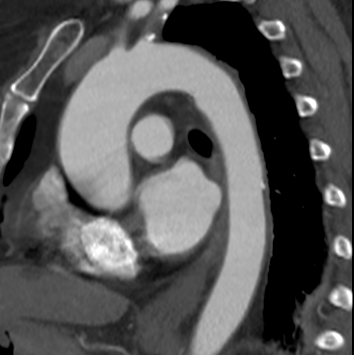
CT angiography, oblique sagittal view along the aortic arch.
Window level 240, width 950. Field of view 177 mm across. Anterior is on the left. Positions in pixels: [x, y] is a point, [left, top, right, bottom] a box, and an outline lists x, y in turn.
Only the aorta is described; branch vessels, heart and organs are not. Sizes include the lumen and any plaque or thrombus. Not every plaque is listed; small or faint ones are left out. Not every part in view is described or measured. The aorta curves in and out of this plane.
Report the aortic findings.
Aorta from the ascending part to the descending thoracic part outline [142, 36, 186, 46, 230, 77, 267, 187, 255, 287, 241, 320, 214, 354, 192, 354, 192, 344, 227, 251, 227, 167, 193, 96, 170, 88, 138, 106, 127, 129, 129, 170, 65, 170, 59, 155, 59, 127, 80, 82, 121, 37, 121, 45, 132, 49]: single lumen, without aneurysm or stenosis, up to about 34 mm wide on this picture.